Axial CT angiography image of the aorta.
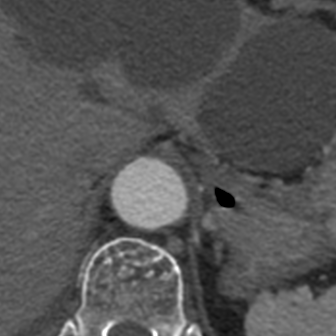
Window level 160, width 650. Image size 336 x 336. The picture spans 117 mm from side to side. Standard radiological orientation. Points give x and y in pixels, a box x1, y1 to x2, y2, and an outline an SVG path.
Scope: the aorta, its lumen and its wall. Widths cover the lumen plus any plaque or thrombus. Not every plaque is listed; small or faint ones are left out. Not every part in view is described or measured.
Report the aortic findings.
Aorta outline M138 157L158 159L172 167L181 178L185 188V210L177 220L158 227H138L119 216L113 206L111 186L117 175Z: no aneurysm, dissection or stenosis, about 25 mm across. Patent lumen: about 250 HU.